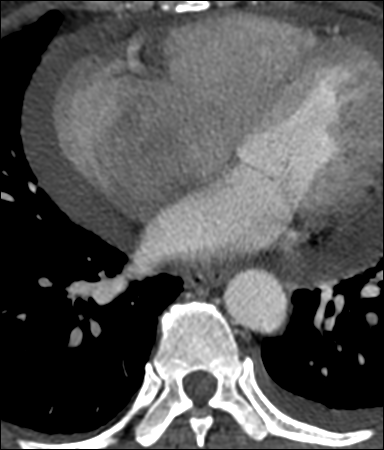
Axial CT angiography image of the chest.
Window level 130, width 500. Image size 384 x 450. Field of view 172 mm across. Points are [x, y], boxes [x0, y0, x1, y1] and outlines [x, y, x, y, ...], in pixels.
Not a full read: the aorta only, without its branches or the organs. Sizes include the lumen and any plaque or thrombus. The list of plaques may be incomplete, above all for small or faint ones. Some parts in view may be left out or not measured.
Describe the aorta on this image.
Descending thoracic aorta: [225, 270, 285, 330]
- finding: single lumen, without aneurysm or stenosis
- size: measuring 29 by 25 mm